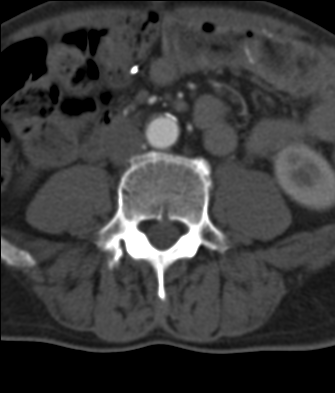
Transverse CT angiography image through the abdomen.
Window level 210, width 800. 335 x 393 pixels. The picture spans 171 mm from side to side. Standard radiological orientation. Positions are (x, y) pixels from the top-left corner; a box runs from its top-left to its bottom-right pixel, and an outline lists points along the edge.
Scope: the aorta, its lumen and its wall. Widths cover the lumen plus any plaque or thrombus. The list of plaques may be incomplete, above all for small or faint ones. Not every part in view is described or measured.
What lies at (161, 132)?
Lumen of the abdominal aorta.
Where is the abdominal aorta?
Outline (165, 115) (173, 115) (176, 118) (177, 134) (175, 139) (166, 146) (155, 146) (149, 141) (148, 128) (153, 121) (163, 118).
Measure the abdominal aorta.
Short axis about 14 mm (oblique cut).
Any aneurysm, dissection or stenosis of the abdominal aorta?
Not aneurysmal, dissected or narrowed.
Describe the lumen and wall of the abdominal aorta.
Lumen: near 340 HU.